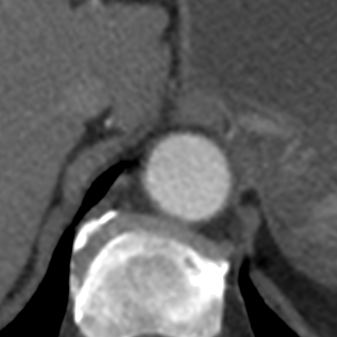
CT angiogram of the aorta, axial slice.
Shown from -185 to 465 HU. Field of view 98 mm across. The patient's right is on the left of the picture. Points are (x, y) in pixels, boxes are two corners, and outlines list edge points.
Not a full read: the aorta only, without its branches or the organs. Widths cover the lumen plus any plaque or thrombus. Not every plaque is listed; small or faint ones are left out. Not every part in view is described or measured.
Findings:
Aorta (147, 136)-(229, 220): single lumen, without aneurysm or stenosis, diameter about 24 mm.
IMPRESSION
No aneurysm, dissection or stenosis here.